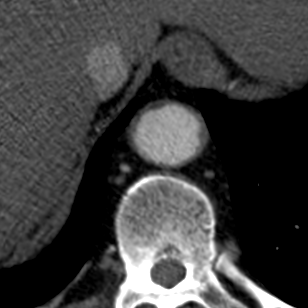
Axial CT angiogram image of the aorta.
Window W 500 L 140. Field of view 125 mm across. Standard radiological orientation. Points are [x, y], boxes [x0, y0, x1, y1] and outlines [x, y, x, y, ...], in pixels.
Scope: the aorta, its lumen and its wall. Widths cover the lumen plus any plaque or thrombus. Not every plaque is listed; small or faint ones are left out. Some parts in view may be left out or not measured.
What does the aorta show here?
Aorta: [132, 101, 204, 164]
- finding: no aneurysm, dissection or stenosis
- size: 30 x 26 mm
- lumen: outline [165, 106, 182, 107, 199, 124, 199, 144, 194, 147, 191, 156, 176, 164, 156, 162, 147, 157, 139, 150, 134, 139, 142, 116], near 200 HU
- non-calcified wall material: [158, 105], on the anterior side